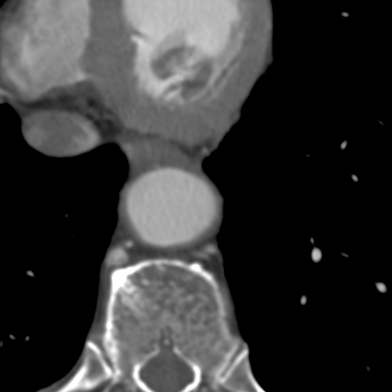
CT angiogram of the chest, axial slice.
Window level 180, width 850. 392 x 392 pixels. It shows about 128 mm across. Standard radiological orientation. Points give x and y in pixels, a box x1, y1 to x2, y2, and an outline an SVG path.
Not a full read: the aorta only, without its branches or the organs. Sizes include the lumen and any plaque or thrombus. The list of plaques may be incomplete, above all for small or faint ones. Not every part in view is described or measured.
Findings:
Descending thoracic aorta x1=122 y1=167 x2=217 y2=245: single lumen, without aneurysm or stenosis, diameter about 29 mm.
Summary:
No aneurysm, dissection or stenosis here.